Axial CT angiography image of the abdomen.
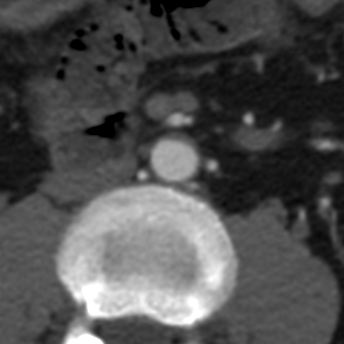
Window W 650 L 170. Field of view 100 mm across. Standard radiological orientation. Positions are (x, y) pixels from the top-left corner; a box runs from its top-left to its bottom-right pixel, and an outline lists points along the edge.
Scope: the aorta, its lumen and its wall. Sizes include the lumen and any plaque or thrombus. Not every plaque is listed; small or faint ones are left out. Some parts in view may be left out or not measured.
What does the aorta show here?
Abdominal aorta (153, 141)-(196, 179): normal, measuring 13 by 11 mm.